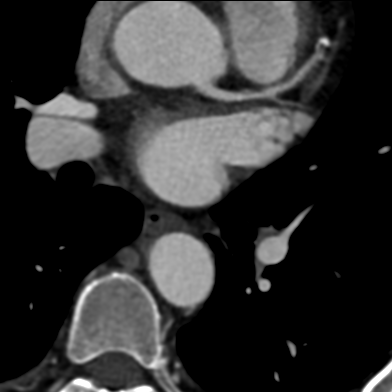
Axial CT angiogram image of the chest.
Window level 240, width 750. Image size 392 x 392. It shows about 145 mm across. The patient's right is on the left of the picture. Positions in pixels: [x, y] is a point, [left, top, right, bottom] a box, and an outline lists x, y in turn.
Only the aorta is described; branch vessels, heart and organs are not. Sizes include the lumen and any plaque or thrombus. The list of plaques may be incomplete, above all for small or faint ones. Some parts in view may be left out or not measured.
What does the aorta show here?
Proximal ascending aorta [114, 1, 225, 88]: single lumen, without dissection or stenosis; this cut does not show the true width, partly outside the picture. Patent lumen: near 330 HU.
Descending aorta [150, 233, 212, 305]: single lumen, without aneurysm or stenosis, short axis about 23 mm (oblique cut).